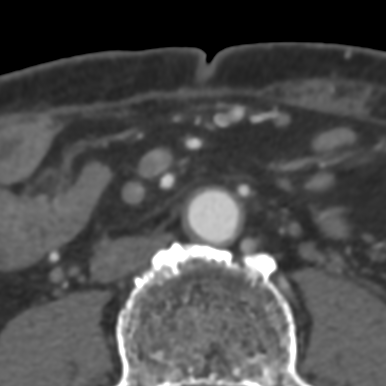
Axial CT angiogram image of the abdomen.
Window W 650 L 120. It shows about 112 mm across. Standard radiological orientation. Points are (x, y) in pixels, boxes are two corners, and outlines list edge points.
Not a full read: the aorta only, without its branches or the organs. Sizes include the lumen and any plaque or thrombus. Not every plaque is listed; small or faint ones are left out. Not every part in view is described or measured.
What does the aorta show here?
Abdominal aorta (188, 189)-(240, 243): single lumen, without aneurysm or stenosis, about 16 mm across.